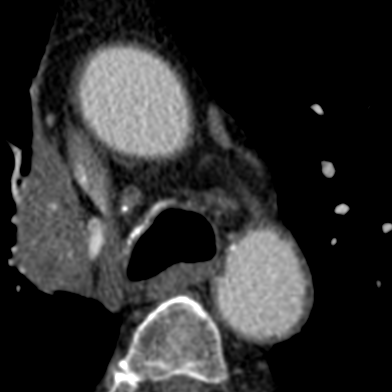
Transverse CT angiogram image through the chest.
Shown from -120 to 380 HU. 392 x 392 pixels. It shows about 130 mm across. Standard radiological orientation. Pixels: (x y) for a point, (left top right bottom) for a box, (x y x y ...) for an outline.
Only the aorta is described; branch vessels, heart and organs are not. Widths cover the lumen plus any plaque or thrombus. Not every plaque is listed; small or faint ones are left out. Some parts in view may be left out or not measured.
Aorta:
Ascending aorta (72 45 191 157): no dissection or stenosis seen; the true width is hard to judge on this cut, about 33 mm wide, cut at a slant. Non-calcified wall material: (76 91), on the right side.
Descending thoracic aorta (216 224 310 340): mild dilatation, short axis about 31 mm (oblique cut). Patent lumen: about 210 HU.
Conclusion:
Mild dilatation of the descending thoracic aorta. Atherosclerosis, with non-calcified plaque or thrombus.